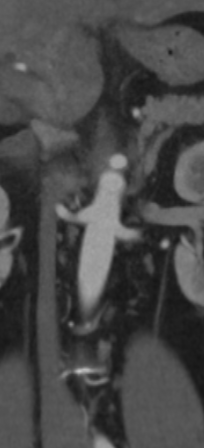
Coronal CT angiography reformat of the abdominal aorta.
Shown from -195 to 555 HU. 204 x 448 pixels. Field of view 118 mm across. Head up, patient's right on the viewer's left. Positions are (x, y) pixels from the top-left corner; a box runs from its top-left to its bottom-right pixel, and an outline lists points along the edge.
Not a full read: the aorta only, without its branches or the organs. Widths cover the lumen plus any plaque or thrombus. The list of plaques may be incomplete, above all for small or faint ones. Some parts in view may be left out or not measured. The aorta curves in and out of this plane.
Findings:
Abdominal aorta outline (108, 171) (117, 173) (121, 178) (122, 185) (117, 194) (117, 220) (123, 231) (121, 235) (113, 236) (108, 266) (98, 293) (92, 302) (85, 303) (79, 271) (88, 222) (81, 218) (81, 214) (95, 202) (101, 188) (101, 177): normal, up to about 18 mm wide on this picture.
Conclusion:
Normal aorta here.